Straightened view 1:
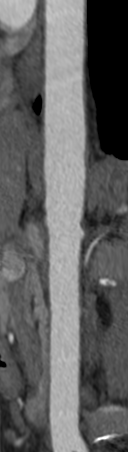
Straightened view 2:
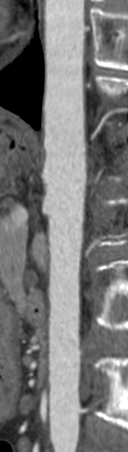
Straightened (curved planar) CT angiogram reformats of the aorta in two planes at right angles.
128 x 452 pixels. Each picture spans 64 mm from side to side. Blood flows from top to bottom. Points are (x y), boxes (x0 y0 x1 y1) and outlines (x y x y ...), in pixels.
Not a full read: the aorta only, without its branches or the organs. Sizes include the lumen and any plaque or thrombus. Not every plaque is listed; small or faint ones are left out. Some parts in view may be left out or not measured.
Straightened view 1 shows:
Aorta from the descending thoracic part to the abdominal part (43 0 88 451): no aneurysm, dissection or stenosis, greatest width here about 22 mm.
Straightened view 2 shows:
Aorta from the descending thoracic part to the abdominal part (41 0 86 451): not aneurysmal, dissected or narrowed, up to about 22 mm wide on this picture.
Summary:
No aneurysm, dissection or stenosis here.